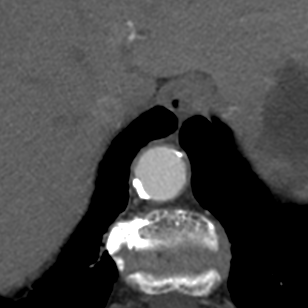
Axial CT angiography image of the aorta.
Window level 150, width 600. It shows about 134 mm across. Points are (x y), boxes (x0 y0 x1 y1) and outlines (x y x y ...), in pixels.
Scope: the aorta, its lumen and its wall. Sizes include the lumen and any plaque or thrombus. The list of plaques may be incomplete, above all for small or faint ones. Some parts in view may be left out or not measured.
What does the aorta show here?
Aorta (129 143 188 202): single lumen, without aneurysm or stenosis, 26 x 26 mm. Lumen: outline (155 148 173 150 182 164 182 184 176 193 168 198 151 198 144 190 141 180 135 176 144 153), near 260 HU. Non-calcified plaque or thrombus: outline (154 143 165 145 144 152 134 171 136 174 129 177 132 159 144 147), on the right anterior side, about 80 HU. Calcified plaque: (136 183), along the right posterior wall.